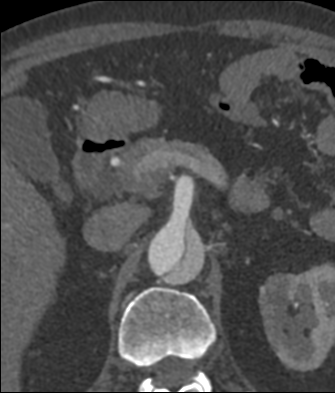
Axial CT angiography image of the aorta.
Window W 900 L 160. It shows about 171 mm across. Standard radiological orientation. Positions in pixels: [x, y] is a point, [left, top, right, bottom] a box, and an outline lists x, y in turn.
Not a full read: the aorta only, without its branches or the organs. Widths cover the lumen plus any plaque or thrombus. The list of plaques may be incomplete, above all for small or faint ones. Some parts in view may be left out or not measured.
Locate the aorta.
Outline [164, 227, 190, 227, 197, 233, 202, 245, 201, 267, 185, 282, 166, 282, 152, 269, 149, 262, 151, 242].
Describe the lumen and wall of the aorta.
True lumen: outline [164, 227, 184, 228, 184, 250, 173, 270, 157, 274, 149, 262, 149, 247, 157, 233], on the right anterior side. False lumen: [191, 263], along the left posterior wall, about 230 HU.
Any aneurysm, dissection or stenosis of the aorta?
Dissection.
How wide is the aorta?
Diameter about 29 mm.